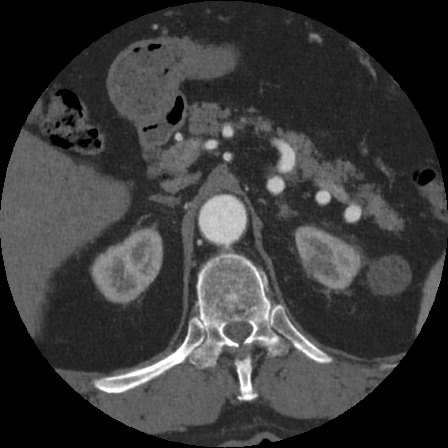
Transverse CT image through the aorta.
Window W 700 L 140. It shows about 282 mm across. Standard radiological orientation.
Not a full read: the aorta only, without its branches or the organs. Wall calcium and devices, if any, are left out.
IMPRESSION
Contrast-enhanced, arterial phase. Attenuation in the aorta is near 320 HU. No aneurysm or dissection.